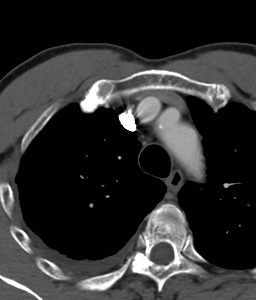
Transverse CT angiography image through the upper chest.
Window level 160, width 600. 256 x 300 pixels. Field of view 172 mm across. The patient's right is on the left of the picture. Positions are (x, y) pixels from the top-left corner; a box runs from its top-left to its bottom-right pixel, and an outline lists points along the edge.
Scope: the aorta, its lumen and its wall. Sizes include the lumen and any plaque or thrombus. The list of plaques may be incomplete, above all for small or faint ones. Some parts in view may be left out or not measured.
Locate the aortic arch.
Outline (168, 109) (176, 109) (178, 111) (178, 122) (190, 128) (195, 133) (196, 149) (198, 152) (198, 164) (195, 168) (191, 168) (180, 159) (174, 152) (172, 142) (162, 135) (159, 127) (159, 118).
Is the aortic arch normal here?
Single lumen, without aneurysm or stenosis.
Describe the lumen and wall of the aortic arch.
Contrast-filled lumen: about 240 HU.
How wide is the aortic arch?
Cut off-center by this plane.